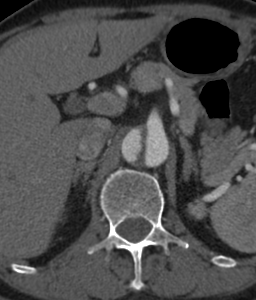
CT angiography of the aorta, axial slice.
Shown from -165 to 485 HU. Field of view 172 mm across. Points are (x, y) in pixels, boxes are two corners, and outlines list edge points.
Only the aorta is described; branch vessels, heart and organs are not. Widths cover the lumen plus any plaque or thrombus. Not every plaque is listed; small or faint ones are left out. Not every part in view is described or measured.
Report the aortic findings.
[{"segment": "aorta", "location": "(122, 125)-(166, 167)", "finding": "dissection, with two lumens", "size": "measuring 30 by 29 mm", "true lumen": "(154, 153), on the left side, about 260 HU", "false lumen": "outline (133, 129) (139, 131) (140, 148) (135, 154) (136, 158) (129, 161) (122, 152) (122, 143) (128, 133), along the right wall, near 240 HU", "non-calcified plaque or thrombus": "outline (139, 125) (146, 125) (147, 129) (144, 156) (147, 167) (139, 167) (130, 162) (137, 158) (136, 154) (141, 148) (140, 131) (135, 127)"}]